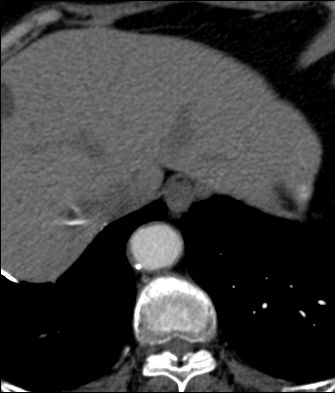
Axial CT angiogram image of the chest.
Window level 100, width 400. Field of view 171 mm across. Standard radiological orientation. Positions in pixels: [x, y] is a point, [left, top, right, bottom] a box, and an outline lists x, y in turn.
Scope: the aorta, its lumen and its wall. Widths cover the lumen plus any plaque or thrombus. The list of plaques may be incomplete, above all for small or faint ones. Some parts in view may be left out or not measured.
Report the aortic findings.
[{"segment": "descending aorta", "location": "[128, 219, 185, 274]", "finding": "not aneurysmal, dissected or narrowed", "size": "measuring 30 by 29 mm", "lumen": "outline [155, 225, 164, 225, 174, 232, 180, 241, 180, 249, 170, 264, 148, 269, 142, 266, 134, 256, 131, 240, 140, 229], about 190 HU", "non-calcified wall material": "[176, 262], along the left wall", "calcified plaque": "[138, 266], along the right posterior wall"}]